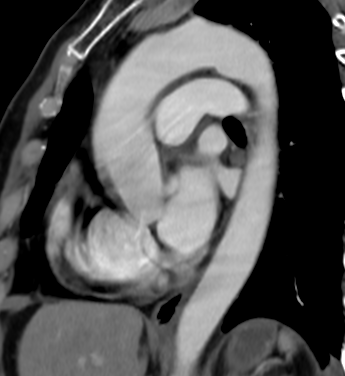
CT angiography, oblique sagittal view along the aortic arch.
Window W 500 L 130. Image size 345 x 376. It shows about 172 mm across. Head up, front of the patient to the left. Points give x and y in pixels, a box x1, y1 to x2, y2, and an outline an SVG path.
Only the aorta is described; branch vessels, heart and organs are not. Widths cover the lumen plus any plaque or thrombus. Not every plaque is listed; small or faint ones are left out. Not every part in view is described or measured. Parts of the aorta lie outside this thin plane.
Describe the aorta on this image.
Aorta from the ascending part to the diaphragm: outline M195 21L245 36L268 61L275 99L273 184L250 270L188 375H175L181 316L228 229L259 142L257 94L206 65L156 94L144 117L149 125L143 143H94V129L106 89L134 49L150 36Z
- finding: single lumen, without aneurysm or stenosis
- size: cut off-center by this plane